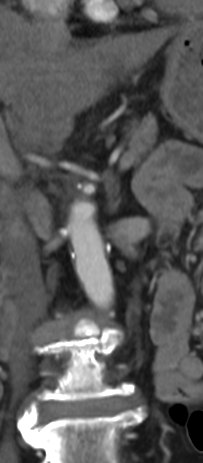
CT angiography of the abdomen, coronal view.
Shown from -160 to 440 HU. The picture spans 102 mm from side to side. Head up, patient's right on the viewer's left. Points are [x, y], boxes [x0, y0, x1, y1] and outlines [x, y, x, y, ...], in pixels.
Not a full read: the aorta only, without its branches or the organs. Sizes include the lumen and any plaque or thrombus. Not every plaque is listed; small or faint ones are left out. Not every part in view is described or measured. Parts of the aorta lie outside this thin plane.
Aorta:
Abdominal aorta outline [78, 203, 86, 203, 90, 206, 91, 223, 101, 247, 109, 248, 103, 254, 110, 277, 109, 299, 106, 302, 96, 302, 87, 291, 74, 257, 74, 243, 71, 237, 66, 237, 67, 228, 74, 214, 73, 208]: no aneurysm, dissection or stenosis, up to about 14 mm wide on this picture. Calcified plaque: [108, 248].
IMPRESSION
No aneurysm, dissection or stenosis here. Atherosclerosis, with aortic wall calcification.